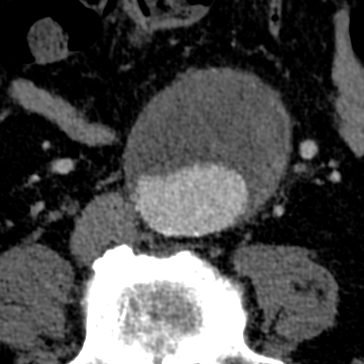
Transverse CT image through the abdomen.
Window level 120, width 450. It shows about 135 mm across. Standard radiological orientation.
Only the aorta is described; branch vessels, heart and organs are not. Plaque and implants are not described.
The image passes through the abdominal aorta near its bifurcation.
This is a venous-phase CT.